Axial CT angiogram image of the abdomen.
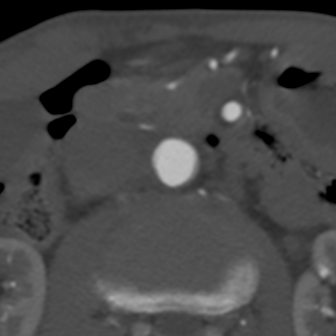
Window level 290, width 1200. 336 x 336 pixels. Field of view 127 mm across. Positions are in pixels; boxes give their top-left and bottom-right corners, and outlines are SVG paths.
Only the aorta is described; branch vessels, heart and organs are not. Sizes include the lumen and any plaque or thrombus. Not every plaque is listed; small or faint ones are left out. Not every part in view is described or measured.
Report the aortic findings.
Abdominal aorta x1=155 y1=139 x2=197 y2=184: single lumen, without aneurysm or stenosis, measuring 18 by 16 mm.